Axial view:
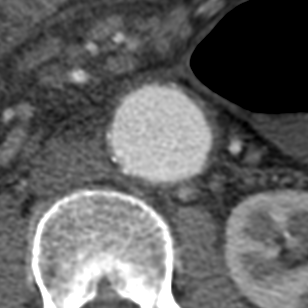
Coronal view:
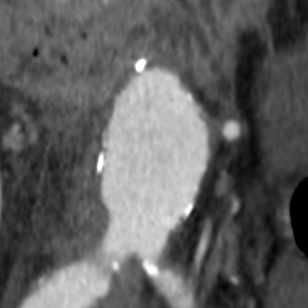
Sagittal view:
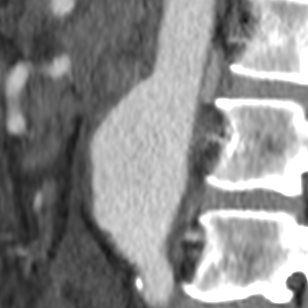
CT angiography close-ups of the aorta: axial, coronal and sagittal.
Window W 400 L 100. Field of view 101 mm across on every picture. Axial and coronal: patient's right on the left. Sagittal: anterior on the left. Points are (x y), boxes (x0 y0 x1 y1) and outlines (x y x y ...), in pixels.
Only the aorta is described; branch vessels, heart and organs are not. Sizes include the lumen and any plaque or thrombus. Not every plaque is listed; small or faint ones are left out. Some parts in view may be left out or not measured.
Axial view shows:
Abdominal aorta (105 79 215 186): aneurysm, 36 x 35 mm. Non-calcified wall material: (198 100), on the left anterior side.
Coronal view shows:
Abdominal aorta (95 75 217 250): aneurysmal dilatation, greatest width here about 35 mm. Non-calcified wall material: (105 116). Wall calcification: (100 163); (188 209).
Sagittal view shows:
Abdominal aorta (131 0 215 87): no aneurysm, dissection or stenosis, cut off-center by this plane.
Abdominal aorta (80 86 204 263): aneurysm, up to about 32 mm wide on this picture. Non-calcified wall material: (87 200); (91 127).
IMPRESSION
Aneurysm of the abdominal aorta. Calcified and non-calcified wall material.